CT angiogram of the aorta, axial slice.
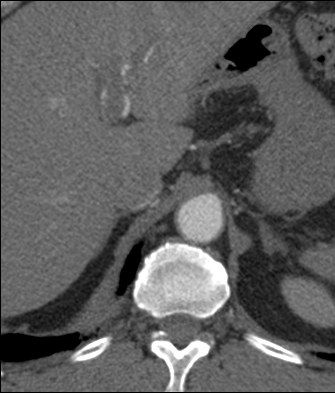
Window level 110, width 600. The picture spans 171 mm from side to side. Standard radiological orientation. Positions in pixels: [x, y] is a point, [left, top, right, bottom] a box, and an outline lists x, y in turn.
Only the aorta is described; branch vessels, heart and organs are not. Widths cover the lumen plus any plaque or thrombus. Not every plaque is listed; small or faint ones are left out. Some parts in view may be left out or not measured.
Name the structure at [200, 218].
Contrast-filled lumen of the aorta.
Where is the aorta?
Outline [202, 194, 214, 194, 220, 200, 222, 225, 210, 240, 194, 241, 188, 239, 181, 231, 178, 223, 178, 211, 189, 199].
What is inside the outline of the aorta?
Contrast-filled lumen: about 230 HU.
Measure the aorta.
Diameter about 24 mm.
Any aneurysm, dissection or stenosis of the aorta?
Single lumen, without aneurysm or stenosis.